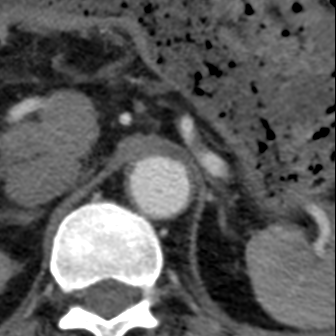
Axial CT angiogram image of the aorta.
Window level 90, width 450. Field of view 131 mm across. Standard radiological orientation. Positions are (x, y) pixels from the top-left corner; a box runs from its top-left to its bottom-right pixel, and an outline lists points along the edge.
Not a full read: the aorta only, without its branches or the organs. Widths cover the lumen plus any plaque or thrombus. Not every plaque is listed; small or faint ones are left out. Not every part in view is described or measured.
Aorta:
Aorta (131, 156)-(189, 217): single lumen, without aneurysm or stenosis, 24 x 23 mm. Contrast-filled lumen: near 200 HU.
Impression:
No aneurysm, dissection or stenosis here.